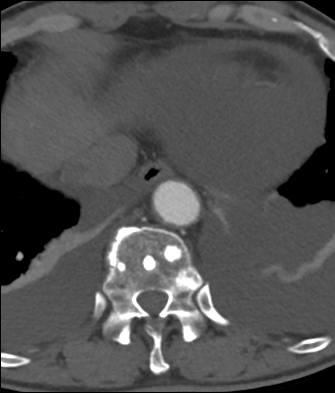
Axial CT angiography image of the aorta.
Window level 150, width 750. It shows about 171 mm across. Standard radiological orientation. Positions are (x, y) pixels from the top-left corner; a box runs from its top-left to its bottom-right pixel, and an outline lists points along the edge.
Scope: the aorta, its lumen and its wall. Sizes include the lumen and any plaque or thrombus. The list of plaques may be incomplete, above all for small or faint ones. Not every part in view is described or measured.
Findings:
Aorta outline (169, 177) (186, 178) (198, 190) (198, 211) (189, 222) (165, 223) (153, 211) (153, 190) (163, 179): not aneurysmal, dissected or narrowed, 25 x 24 mm. Patent lumen: outline (168, 182) (181, 183) (187, 187) (198, 203) (197, 212) (186, 223) (178, 224) (166, 220) (157, 210) (156, 193) (161, 185). Non-calcified plaque or thrombus: (190, 185), on the left anterior side.
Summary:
No aneurysm, dissection or stenosis here. Atherosclerosis, with non-calcified plaque or thrombus.